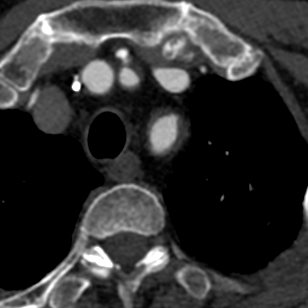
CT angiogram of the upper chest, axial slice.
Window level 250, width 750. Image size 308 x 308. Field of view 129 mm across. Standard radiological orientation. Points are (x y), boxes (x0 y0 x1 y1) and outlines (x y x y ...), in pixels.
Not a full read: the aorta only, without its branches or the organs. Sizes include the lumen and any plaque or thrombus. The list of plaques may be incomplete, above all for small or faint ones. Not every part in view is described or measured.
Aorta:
Aortic arch (145 107 188 155): no aneurysm, dissection or stenosis, only partly in this plane. Patent lumen: outline (165 115 177 116 177 136 169 149 156 154 151 149 149 130 158 118), about 390 HU. Non-calcified plaque or thrombus: (182 138), along the left posterior wall.
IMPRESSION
No aneurysm, dissection or stenosis here. Non-calcified plaque or thrombus.